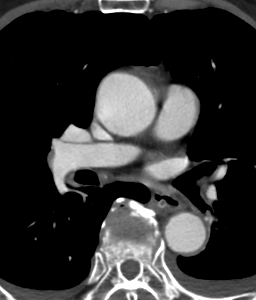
CT angiography of the chest, axial slice.
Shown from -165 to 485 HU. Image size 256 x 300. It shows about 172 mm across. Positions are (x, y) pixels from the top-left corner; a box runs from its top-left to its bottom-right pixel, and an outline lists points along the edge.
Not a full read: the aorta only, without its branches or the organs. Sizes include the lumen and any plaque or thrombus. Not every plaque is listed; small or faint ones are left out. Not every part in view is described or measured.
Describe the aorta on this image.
Proximal ascending aorta outline (112, 73) (140, 74) (148, 78) (155, 87) (156, 101) (154, 117) (145, 129) (135, 135) (124, 136) (113, 133) (96, 117) (95, 107) (100, 84): mild dilatation, 44 x 41 mm. Patent lumen: about 350 HU. Non-calcified wall material: (149, 83), on the left anterior side, near 60 HU.
Descending aorta outline (180, 210) (192, 210) (199, 213) (205, 219) (208, 226) (208, 238) (205, 245) (199, 251) (192, 254) (180, 254) (173, 251) (167, 245) (164, 238) (164, 226) (167, 219) (173, 213): not aneurysmal, dissected or narrowed, about 30 mm across. Patent lumen: (186, 233).